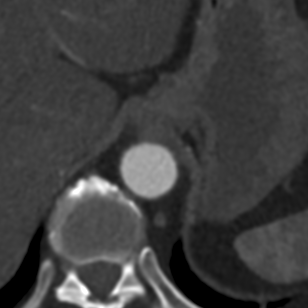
Transverse CT angiography image through the aorta.
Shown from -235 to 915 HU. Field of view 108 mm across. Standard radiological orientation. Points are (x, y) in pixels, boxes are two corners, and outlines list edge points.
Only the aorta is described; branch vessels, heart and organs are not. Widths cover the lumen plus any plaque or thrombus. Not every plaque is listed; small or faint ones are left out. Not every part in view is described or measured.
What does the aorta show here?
Aorta (122, 144)-(176, 197): no aneurysm, dissection or stenosis, diameter about 19 mm.